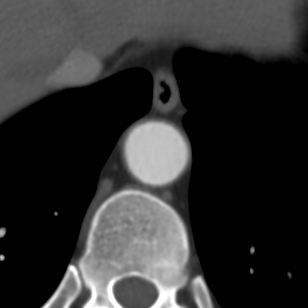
CT angiography of the chest, axial slice.
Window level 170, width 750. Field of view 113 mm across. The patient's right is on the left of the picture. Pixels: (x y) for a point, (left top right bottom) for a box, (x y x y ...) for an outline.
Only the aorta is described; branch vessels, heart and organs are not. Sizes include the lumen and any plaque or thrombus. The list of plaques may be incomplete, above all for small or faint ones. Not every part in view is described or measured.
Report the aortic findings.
Descending thoracic aorta (125 122 186 184): not aneurysmal, dissected or narrowed, about 23 mm across.